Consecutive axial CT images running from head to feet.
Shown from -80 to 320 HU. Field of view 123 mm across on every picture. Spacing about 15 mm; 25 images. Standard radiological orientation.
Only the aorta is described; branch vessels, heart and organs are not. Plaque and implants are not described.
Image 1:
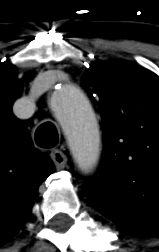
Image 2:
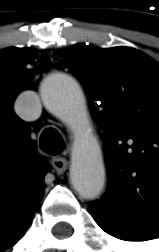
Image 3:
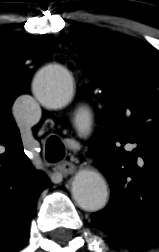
Images 1-3 pass through the ascending aorta, aortic arch and descending aorta.
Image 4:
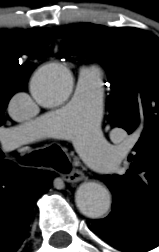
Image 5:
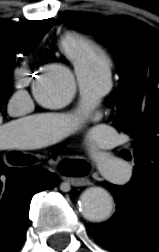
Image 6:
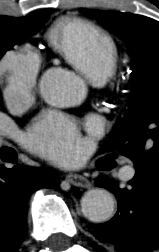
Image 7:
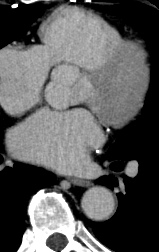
Images 4-7 pass through the ascending aorta and descending aorta.
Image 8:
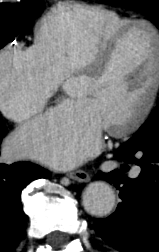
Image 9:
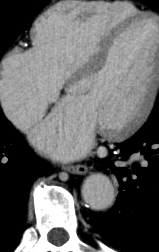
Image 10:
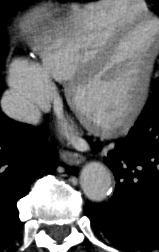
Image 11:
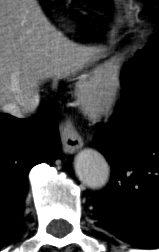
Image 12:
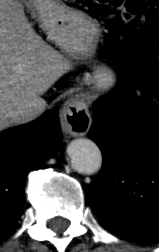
Images 8-12 pass through the descending aorta.
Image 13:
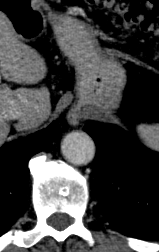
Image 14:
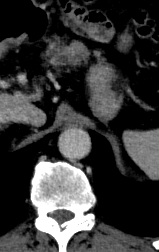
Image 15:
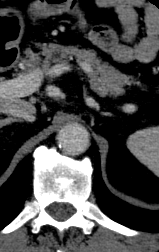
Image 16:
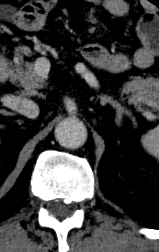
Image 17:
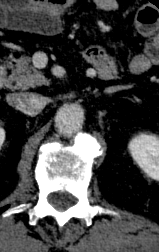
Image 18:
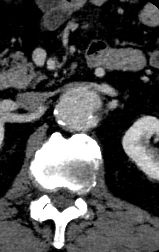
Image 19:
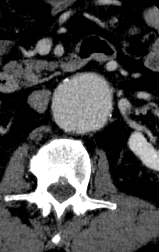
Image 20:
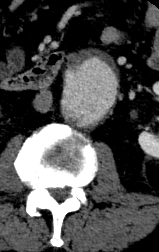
Images 18 to 20: abdominal aorta.
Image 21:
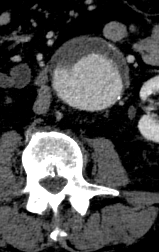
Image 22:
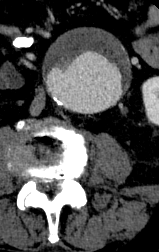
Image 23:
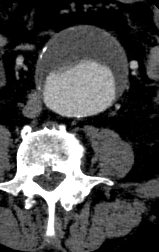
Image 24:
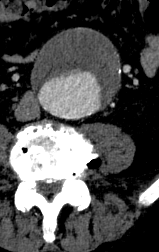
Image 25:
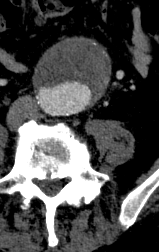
Images 21 to 25: abdominal aorta and aortic bifurcation.
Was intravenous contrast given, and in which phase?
Venous phase. The aortic blood measures about 170 HU.